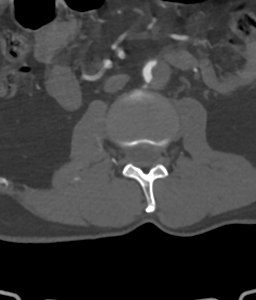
Axial CT angiogram image of the abdomen.
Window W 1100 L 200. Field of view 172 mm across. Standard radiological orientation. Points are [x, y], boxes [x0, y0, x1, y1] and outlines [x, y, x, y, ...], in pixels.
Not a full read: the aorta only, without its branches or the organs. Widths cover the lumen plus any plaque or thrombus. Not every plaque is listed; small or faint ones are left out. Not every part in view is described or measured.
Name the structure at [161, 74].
False lumen of the abdominal aorta.
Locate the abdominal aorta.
[143, 61, 170, 87].
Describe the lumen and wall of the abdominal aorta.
True lumen: outline [149, 61, 156, 61, 156, 63, 150, 70, 151, 76, 146, 81, 143, 75, 143, 68], on the right anterior side. False lumen: [161, 74], near 60 HU.
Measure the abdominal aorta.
Diameter about 19 mm.
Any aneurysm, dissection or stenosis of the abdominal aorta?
Dissection.